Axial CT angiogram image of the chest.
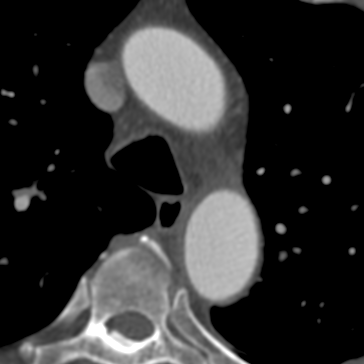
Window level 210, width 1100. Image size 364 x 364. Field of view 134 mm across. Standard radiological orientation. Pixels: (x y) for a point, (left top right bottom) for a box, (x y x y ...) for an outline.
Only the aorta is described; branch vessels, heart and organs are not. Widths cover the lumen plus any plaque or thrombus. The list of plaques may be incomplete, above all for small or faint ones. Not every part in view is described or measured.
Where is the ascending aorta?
(123 28 224 131).
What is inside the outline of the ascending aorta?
Lumen: about 440 HU.
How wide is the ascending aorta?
Short axis about 29 mm (oblique cut).
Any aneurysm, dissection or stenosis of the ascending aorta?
No aneurysm, dissection or stenosis.
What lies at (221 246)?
Lumen of the descending thoracic aorta.
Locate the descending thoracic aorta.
(183 188 257 299).
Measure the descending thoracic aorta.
About 28 mm wide, cut at a slant.
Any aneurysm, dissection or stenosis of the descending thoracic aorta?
No aneurysm, dissection or stenosis.
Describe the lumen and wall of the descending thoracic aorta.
Lumen: near 440 HU.